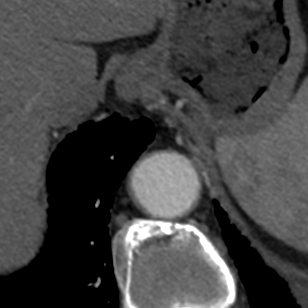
Transverse CT angiogram image through the aorta.
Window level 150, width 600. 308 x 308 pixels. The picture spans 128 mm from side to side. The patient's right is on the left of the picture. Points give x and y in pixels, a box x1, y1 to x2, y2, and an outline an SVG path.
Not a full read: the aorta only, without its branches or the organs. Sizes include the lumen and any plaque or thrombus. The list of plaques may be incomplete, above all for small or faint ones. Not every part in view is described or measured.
Findings:
Aorta x1=128 y1=154 x2=197 y2=217: no aneurysm, dissection or stenosis, about 28 mm across. Non-calcified wall material: (x=137, y=203), along the right wall.
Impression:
No aneurysm, dissection or stenosis here. Atherosclerosis, with non-calcified plaque or thrombus.